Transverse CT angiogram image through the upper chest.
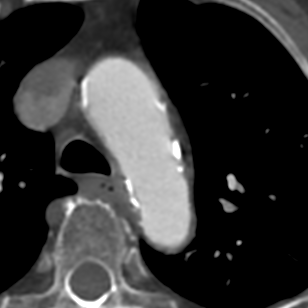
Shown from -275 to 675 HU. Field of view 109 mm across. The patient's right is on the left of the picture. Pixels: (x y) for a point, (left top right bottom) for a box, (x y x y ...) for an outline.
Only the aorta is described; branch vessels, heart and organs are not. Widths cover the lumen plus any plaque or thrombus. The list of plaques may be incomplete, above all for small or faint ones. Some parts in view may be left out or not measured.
FINDINGS
Aortic arch (87 58 192 246): single lumen, without aneurysm or stenosis, seen along its length, about 26 mm in width. Wall calcification: (134 201); (161 107); (177 152).
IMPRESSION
No aneurysm, dissection or stenosis here. Atherosclerosis, with aortic wall calcification.